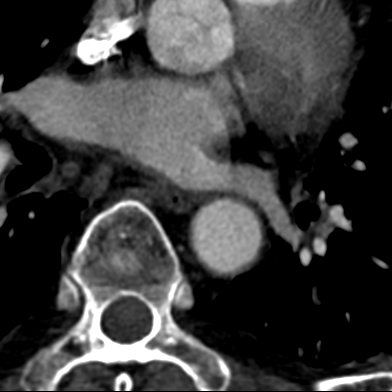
Axial CT angiography image of the chest.
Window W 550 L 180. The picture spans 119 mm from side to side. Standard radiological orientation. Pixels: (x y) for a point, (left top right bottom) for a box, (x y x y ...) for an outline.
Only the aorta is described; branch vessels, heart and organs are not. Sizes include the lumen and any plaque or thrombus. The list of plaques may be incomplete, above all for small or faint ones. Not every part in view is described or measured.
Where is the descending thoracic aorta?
Outline (217 201 244 207 258 226 258 245 253 255 231 270 211 266 195 245 197 219).
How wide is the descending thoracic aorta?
Diameter about 20 mm.
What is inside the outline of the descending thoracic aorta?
Lumen: about 250 HU.
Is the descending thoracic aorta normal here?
Single lumen, without aneurysm or stenosis.